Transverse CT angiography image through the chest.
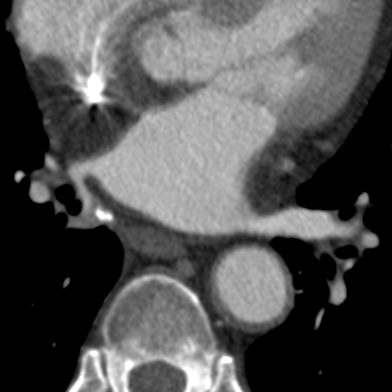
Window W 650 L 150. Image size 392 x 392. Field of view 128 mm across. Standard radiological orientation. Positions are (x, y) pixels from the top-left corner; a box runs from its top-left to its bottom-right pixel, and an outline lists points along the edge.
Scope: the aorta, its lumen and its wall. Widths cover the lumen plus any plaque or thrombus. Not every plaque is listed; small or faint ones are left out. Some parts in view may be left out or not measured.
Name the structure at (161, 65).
Patent lumen of the proximal ascending aorta.
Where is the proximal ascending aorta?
(160, 59).
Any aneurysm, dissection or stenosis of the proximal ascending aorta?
No dissection or stenosis seen.
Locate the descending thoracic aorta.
(210, 243)-(297, 330).
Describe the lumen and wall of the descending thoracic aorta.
Patent lumen: outline (242, 247) (256, 247) (270, 253) (285, 276) (285, 303) (281, 313) (270, 320) (239, 320) (219, 297) (214, 282) (216, 269) (228, 253). Non-calcified wall material: (291, 284), on the left side.
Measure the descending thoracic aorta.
Diameter about 29 mm.
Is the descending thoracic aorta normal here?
Not aneurysmal, dissected or narrowed.